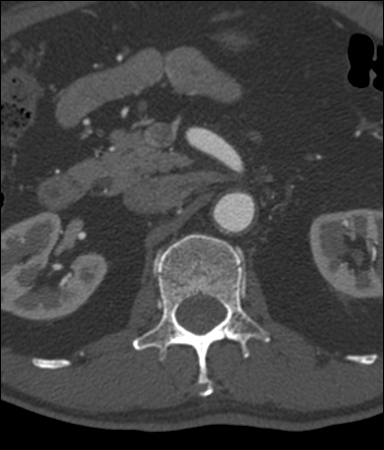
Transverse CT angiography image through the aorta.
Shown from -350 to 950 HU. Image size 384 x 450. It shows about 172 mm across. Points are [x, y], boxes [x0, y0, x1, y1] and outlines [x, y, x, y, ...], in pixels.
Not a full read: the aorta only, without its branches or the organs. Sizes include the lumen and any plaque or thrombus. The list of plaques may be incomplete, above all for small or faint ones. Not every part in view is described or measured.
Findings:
Aorta [215, 194, 252, 230]: no aneurysm, dissection or stenosis, about 17 mm across. Patent lumen: about 500 HU.
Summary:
No aneurysm, dissection or stenosis here.